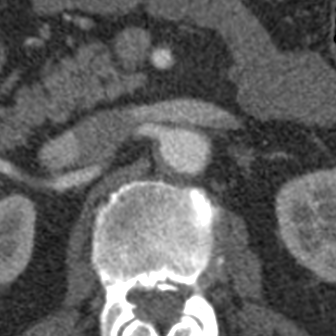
Transverse CT angiography image through the abdomen.
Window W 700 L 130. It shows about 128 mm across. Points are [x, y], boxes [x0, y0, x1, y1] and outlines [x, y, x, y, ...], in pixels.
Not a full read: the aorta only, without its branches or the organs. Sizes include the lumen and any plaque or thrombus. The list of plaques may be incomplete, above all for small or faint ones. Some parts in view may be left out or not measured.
FINDINGS
Abdominal aorta [160, 128, 208, 173]: no aneurysm, dissection or stenosis, about 16 mm wide, cut at a slant.
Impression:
No aneurysm, dissection or stenosis here.